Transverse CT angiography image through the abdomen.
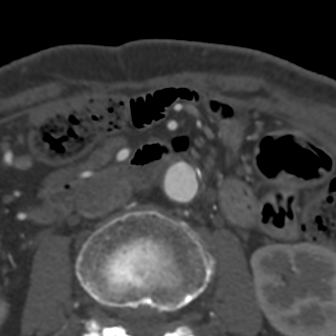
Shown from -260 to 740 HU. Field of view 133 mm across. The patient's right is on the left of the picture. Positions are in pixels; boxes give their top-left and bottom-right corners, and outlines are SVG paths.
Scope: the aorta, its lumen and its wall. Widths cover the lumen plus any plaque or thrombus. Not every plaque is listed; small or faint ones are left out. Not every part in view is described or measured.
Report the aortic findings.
Abdominal aorta x1=166 y1=163 x2=200 y2=201: single lumen, without aneurysm or stenosis, measuring 16 by 14 mm. Lumen: about 400 HU. Calcified plaque: (x=198, y=172), along the left anterior wall.